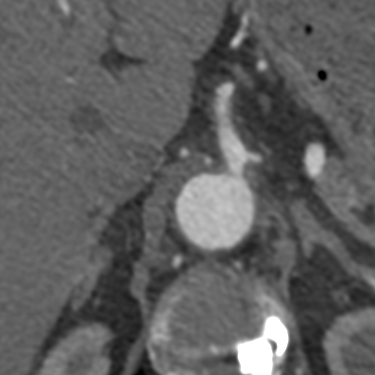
CT angiography of the abdomen, axial slice.
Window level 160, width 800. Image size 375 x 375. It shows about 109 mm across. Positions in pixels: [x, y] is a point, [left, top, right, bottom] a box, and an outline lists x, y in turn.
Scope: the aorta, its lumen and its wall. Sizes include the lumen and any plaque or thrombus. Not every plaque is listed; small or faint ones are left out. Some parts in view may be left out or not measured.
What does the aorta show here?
[{"segment": "abdominal aorta", "location": "outline [201, 175, 237, 175, 251, 194, 251, 221, 230, 245, 201, 245, 178, 219, 178, 198]", "finding": "no aneurysm, dissection or stenosis", "size": "22 x 21 mm", "patent lumen": "about 330 HU"}]